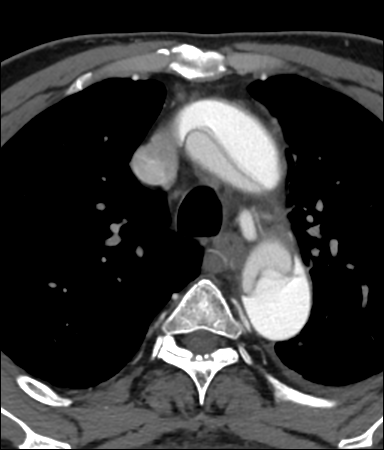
Transverse CT angiogram image through the chest.
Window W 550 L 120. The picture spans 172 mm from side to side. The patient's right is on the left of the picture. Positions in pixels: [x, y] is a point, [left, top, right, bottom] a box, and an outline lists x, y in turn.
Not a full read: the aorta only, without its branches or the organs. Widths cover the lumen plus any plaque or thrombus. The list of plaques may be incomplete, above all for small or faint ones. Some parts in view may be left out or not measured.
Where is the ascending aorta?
[174, 99, 279, 191].
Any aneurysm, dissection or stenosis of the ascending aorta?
Dissection.
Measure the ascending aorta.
Cut lengthwise, about 30 mm wide.
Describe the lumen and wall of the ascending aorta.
True lumen: outline [191, 132, 197, 132, 205, 137, 243, 174, 267, 183, 269, 189, 248, 191, 223, 180, 205, 168, 193, 159, 186, 149, 186, 140]. False lumen: [240, 138], about 360 HU.
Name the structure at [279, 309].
False lumen of the descending aorta.
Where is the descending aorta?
[243, 243, 309, 339].
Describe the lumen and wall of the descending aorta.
True lumen: outline [272, 243, 279, 243, 288, 252, 288, 258, 272, 267, 272, 272, 263, 279, 256, 291, 246, 293, 243, 290, 243, 278], along the right anterior wall, about 250 HU. False lumen: outline [294, 258, 299, 260, 308, 282, 308, 314, 303, 325, 292, 336, 271, 339, 263, 335, 251, 322, 243, 299, 258, 290, 264, 279, 273, 272, 276, 264, 290, 260, 290, 266, 293, 267], on the left posterior side, near 360 HU.
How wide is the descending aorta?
Short axis about 30 mm (oblique cut).
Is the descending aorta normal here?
Dissection, with two lumens.
Stanford type A dissection, since it involves the ascending aorta.